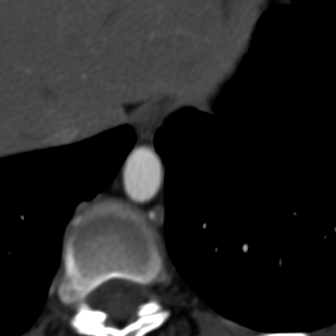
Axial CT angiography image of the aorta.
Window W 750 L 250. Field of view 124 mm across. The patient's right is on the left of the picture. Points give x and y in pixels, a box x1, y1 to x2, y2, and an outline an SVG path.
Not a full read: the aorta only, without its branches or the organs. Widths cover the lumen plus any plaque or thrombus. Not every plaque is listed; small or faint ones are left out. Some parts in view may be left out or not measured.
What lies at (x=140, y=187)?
Contrast-filled lumen of the aorta.
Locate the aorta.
x1=126 y1=150 x2=160 y2=200.
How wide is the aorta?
Short axis about 13 mm (oblique cut).
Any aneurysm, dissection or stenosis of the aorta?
Normal.
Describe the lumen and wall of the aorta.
Contrast-filled lumen: near 380 HU.